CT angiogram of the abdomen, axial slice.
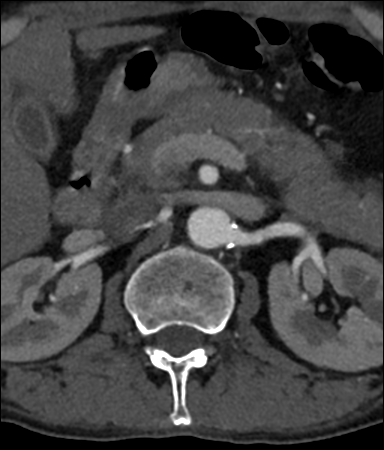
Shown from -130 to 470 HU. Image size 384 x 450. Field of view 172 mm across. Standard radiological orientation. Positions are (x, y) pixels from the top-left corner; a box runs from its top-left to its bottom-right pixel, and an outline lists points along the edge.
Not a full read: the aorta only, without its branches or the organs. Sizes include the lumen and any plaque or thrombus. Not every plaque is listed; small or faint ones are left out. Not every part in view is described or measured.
FINDINGS
Abdominal aorta outline (199, 209) (221, 210) (228, 217) (233, 225) (229, 243) (204, 246) (192, 239) (189, 233) (189, 219): not aneurysmal, dissected or narrowed, 21 x 17 mm. Wall calcification: (233, 226), on the left side.
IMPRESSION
No aneurysm, dissection or stenosis here. Atherosclerosis, with calcified plaque.